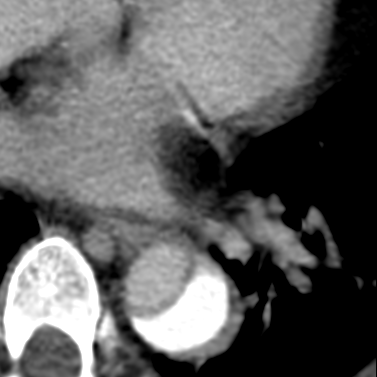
Axial CT angiography image of the chest.
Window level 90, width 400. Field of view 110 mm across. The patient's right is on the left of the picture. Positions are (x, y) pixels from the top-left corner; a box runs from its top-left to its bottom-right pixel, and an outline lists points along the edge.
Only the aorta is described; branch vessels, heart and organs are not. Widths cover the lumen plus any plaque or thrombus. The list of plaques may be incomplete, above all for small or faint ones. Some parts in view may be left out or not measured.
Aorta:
Descending thoracic aorta outline (163, 241) (189, 241) (205, 248) (224, 267) (238, 290) (238, 326) (212, 355) (177, 359) (162, 353) (133, 327) (126, 311) (124, 280) (128, 269) (147, 248): dissection, with two lumens, 37 x 31 mm. True lumen: (156, 276), on the right anterior side. False lumen: (195, 319), on the left posterior side, about 300 HU. Non-calcified wall material: (191, 252), on the anterior side; (228, 332), along the left posterior wall.
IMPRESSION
Dissection of the descending thoracic aorta.